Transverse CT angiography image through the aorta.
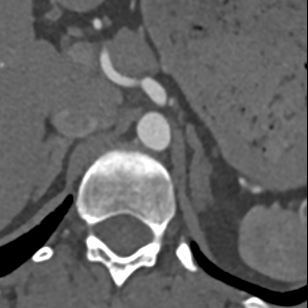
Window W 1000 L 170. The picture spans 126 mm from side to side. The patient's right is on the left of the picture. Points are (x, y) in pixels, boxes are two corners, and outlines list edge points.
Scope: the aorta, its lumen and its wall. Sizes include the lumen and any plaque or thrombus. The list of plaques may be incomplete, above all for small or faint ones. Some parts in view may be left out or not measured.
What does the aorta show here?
Aorta: (139, 114)-(169, 147)
- finding: no aneurysm, dissection or stenosis
- size: 15 x 12 mm
- patent lumen: near 370 HU